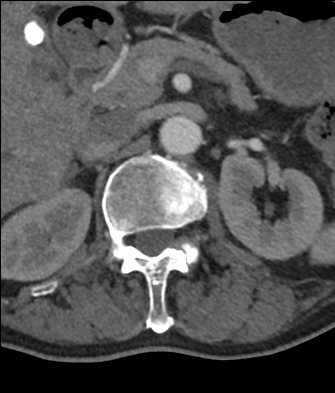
CT angiography of the abdomen, axial slice.
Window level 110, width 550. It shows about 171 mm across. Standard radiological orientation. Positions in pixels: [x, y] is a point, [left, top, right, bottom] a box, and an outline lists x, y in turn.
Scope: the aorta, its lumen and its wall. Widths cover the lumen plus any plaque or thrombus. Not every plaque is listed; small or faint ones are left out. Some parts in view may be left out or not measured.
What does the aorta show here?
Abdominal aorta [162, 118, 199, 152]: not aneurysmal, dissected or narrowed, diameter about 19 mm. Lumen: about 210 HU.